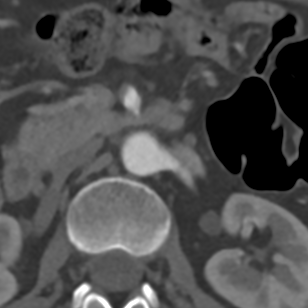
Axial CT angiogram image of the abdomen.
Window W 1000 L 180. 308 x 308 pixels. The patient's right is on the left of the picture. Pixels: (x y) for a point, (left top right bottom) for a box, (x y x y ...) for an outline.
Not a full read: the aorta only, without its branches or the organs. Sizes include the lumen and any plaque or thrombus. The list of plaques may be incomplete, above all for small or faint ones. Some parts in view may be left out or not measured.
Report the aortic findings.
Abdominal aorta (123 135 164 174): not aneurysmal, dissected or narrowed.